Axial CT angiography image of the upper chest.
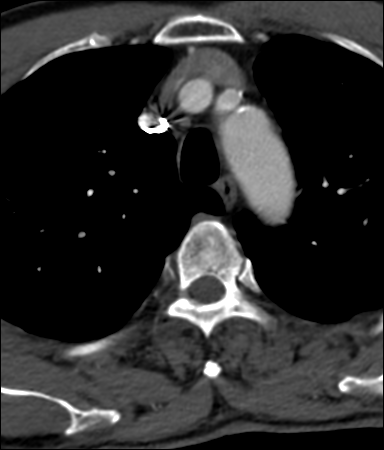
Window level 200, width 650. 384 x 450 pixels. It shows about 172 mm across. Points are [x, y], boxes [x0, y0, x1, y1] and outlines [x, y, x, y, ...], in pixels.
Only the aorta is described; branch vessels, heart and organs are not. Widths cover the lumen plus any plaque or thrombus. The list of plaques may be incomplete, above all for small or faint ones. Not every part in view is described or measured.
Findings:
Aortic arch outline [227, 90, 234, 90, 245, 102, 260, 107, 264, 112, 267, 127, 281, 144, 287, 158, 291, 180, 290, 204, 282, 215, 271, 216, 251, 202, 227, 157, 222, 125, 228, 114, 216, 108, 216, 102]: single lumen, without aneurysm or stenosis, cut lengthwise, about 23 mm wide. Patent lumen: near 280 HU.
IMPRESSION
No aneurysm, dissection or stenosis here.